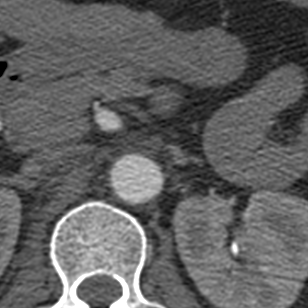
CT angiography of the aorta, axial slice.
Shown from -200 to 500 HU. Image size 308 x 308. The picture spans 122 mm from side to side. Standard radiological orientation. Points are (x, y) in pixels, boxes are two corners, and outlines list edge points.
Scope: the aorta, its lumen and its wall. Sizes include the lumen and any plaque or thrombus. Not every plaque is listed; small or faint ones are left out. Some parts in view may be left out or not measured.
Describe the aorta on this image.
Aorta: outline (127, 154) (147, 158) (159, 168) (161, 188) (145, 201) (132, 203) (123, 199) (111, 185) (111, 170)
- finding: no aneurysm, dissection or stenosis
- size: measuring 21 by 19 mm